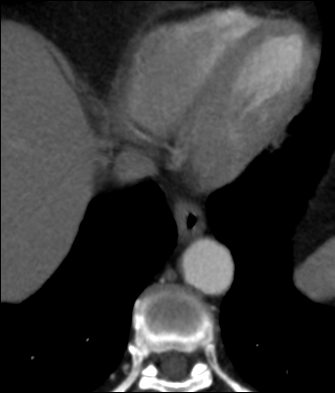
Transverse CT angiogram image through the chest.
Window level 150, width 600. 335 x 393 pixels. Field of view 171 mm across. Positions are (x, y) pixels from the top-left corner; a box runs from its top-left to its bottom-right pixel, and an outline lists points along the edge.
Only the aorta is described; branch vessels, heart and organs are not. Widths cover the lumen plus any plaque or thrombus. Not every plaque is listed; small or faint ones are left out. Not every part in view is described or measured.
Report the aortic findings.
Descending thoracic aorta outline (201, 241) (212, 242) (219, 246) (230, 259) (230, 279) (219, 291) (203, 290) (186, 278) (185, 257): single lumen, without aneurysm or stenosis, diameter about 25 mm. Patent lumen: near 230 HU.